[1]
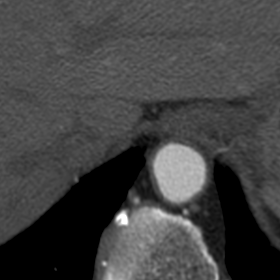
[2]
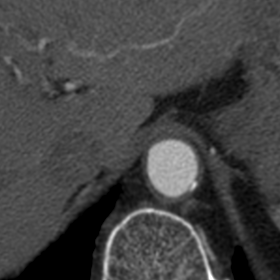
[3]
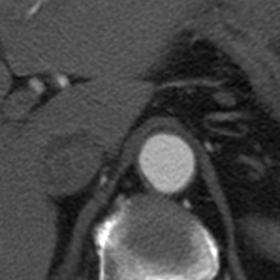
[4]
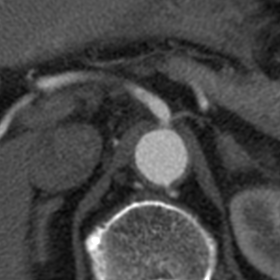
Consecutive axial CT angiogram images running from head to feet.
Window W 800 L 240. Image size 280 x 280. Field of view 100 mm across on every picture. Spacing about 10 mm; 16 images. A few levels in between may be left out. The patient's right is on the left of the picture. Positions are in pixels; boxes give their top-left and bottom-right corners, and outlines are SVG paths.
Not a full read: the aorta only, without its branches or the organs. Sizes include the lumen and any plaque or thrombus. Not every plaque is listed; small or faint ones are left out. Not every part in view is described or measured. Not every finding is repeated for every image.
Image 2. Aorta x1=143 y1=137 x2=207 y2=202: no aneurysm, dissection or stenosis, measuring 24 by 23 mm. Lumen: (x=167, y=169). Non-calcified plaque or thrombus: (x=202, y=169), on the left side.
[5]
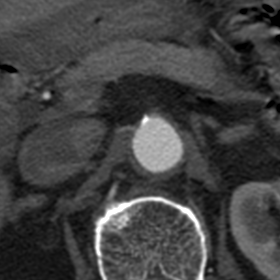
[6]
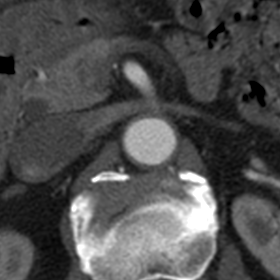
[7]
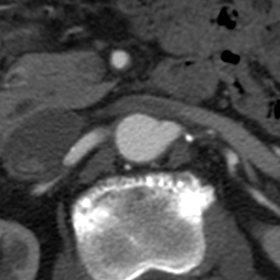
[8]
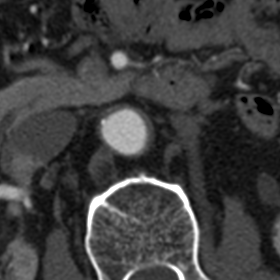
Image 5. Aorta x1=130 y1=115 x2=191 y2=176: not aneurysmal, dissected or narrowed, measuring 23 by 22 mm. Lumen: (x=157, y=147). Non-calcified plaque or thrombus: (x=185, y=136), on the left side. Calcified plaque: (x=145, y=120), along the right anterior wall.
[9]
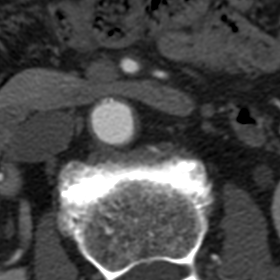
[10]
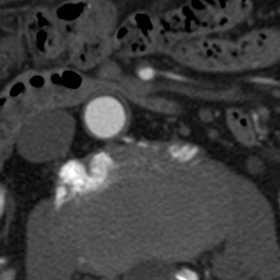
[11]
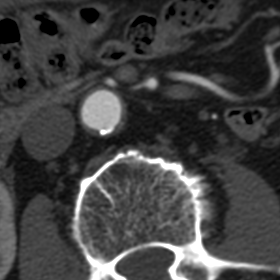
Image 11. Abdominal aorta x1=79 y1=88 x2=129 y2=138: no aneurysm, dissection or stenosis, about 18 mm across. Lumen: (x=100, y=114). Non-calcified plaque or thrombus: (x=123, y=119), along the left wall. Calcified plaque: (x=103, y=132), on the posterior side.
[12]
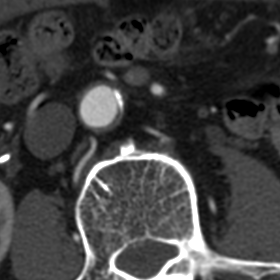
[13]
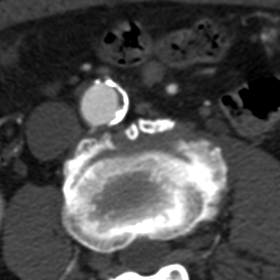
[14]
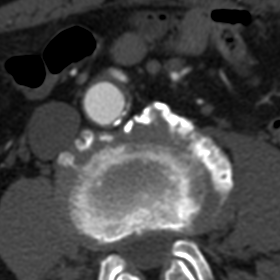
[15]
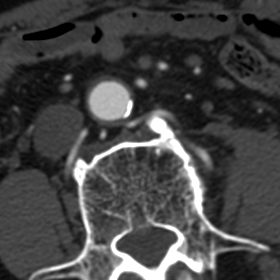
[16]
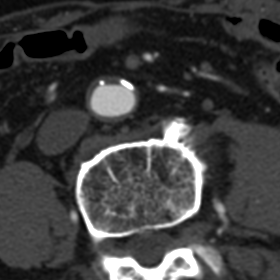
Image 12. Abdominal aorta x1=75 y1=85 x2=125 y2=134: not aneurysmal, dissected or narrowed, measuring 18 by 18 mm. Lumen: (x=97, y=110). Non-calcified plaque or thrombus: (x=118, y=119), on the left posterior side. Calcified plaque: (x=118, y=96), on the left anterior side.
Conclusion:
No aneurysm, dissection or stenosis on these images. Atherosclerosis, with calcified and non-calcified wall material.